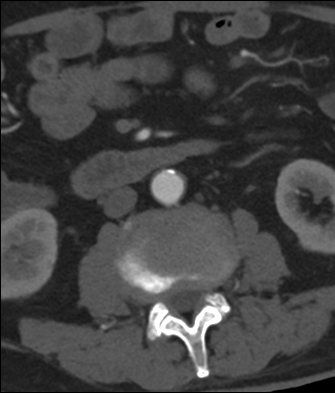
Transverse CT angiogram image through the abdomen.
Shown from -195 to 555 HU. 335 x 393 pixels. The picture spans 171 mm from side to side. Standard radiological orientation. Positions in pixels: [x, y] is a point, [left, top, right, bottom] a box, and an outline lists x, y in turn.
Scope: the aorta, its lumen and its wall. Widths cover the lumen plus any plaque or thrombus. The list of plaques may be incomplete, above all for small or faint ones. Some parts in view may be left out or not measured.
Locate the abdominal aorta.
[152, 168, 186, 202].
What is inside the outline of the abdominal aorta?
Patent lumen: outline [166, 171, 169, 174, 176, 174, 182, 179, 182, 192, 172, 202, 162, 202, 152, 192, 153, 178]. Calcified plaque: [171, 171], along the anterior wall.
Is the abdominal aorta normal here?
No aneurysm, dissection or stenosis.
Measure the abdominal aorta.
About 18 mm across.